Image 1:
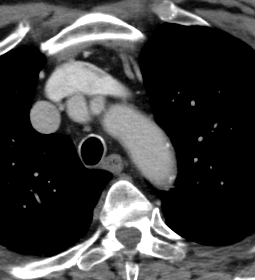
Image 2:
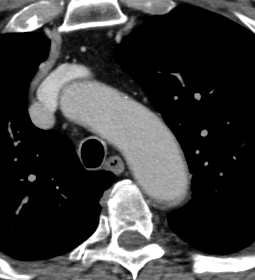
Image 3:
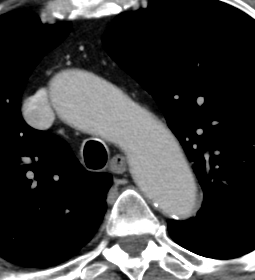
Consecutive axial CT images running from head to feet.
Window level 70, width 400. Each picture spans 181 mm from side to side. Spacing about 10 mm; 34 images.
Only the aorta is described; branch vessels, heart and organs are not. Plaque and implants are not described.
Images 1 to 3: aortic arch.
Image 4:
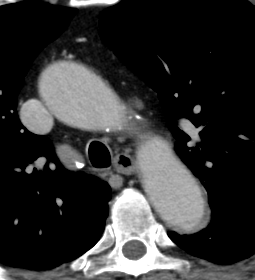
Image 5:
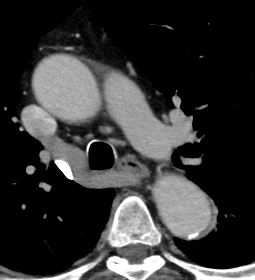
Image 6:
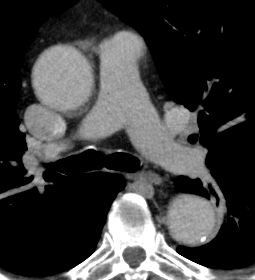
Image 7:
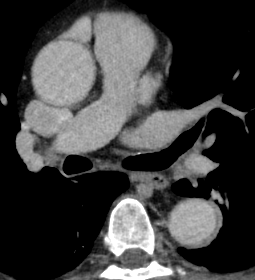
Images 4-7 pass through the ascending aorta, aortic arch and descending thoracic aorta.
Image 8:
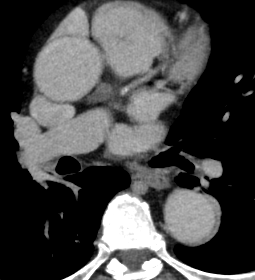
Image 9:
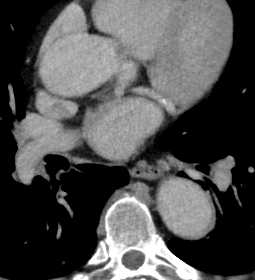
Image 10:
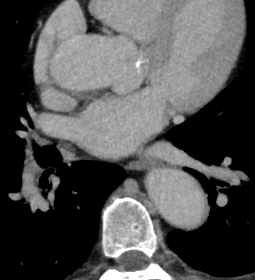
Images 8 to 10: ascending aorta and descending thoracic aorta.
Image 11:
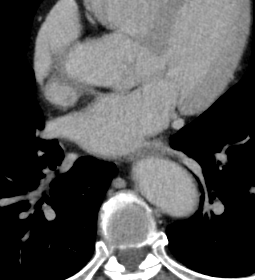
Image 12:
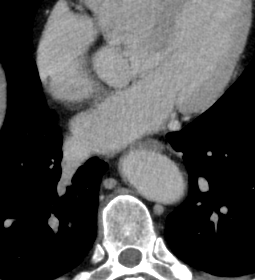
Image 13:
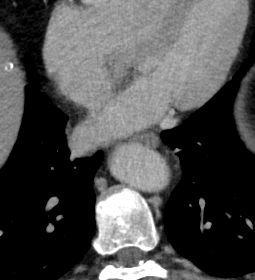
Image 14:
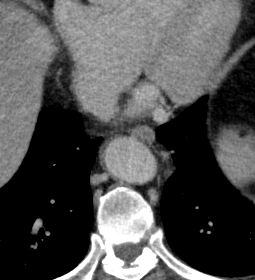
Images 11 to 14: proximal ascending aorta and descending thoracic aorta.
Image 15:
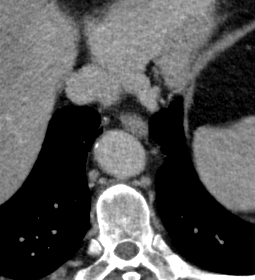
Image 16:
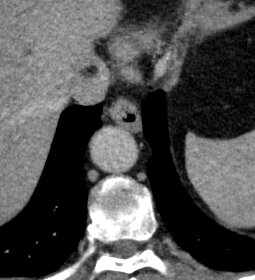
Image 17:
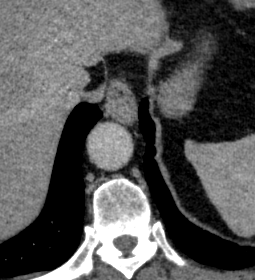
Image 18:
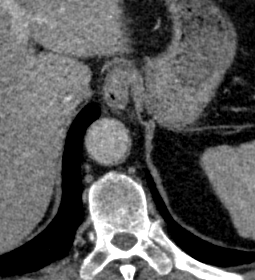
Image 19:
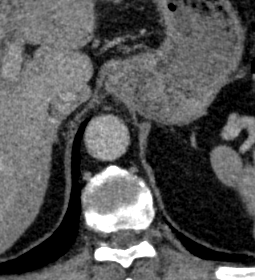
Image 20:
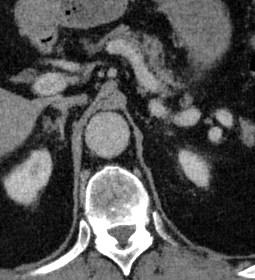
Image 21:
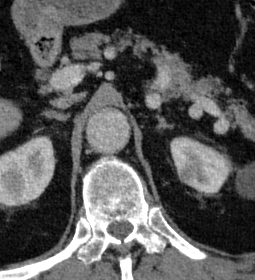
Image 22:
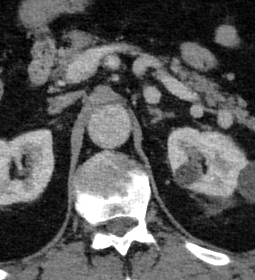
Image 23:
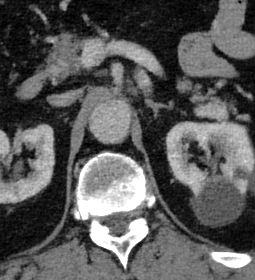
Images 21-23 pass through the abdominal aorta.
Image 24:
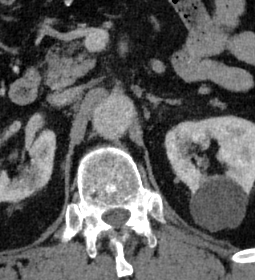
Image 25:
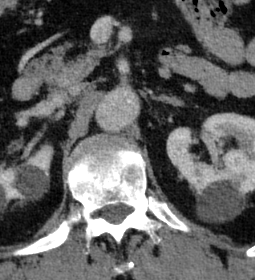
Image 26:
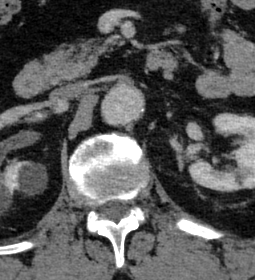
Images 24 to 26: abdominal aorta.
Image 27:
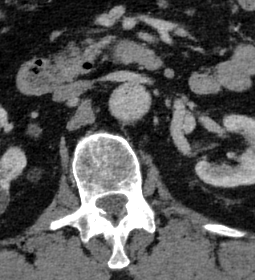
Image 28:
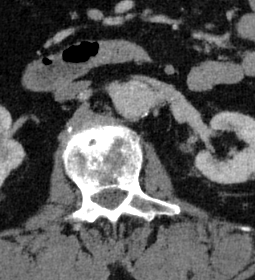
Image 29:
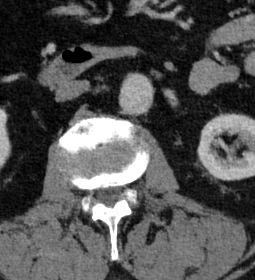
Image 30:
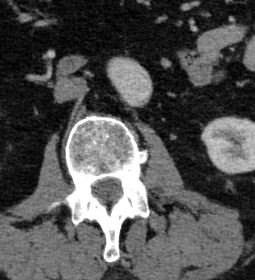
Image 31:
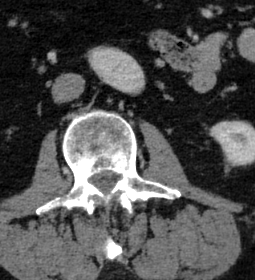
Images 27 to 31: abdominal aorta.
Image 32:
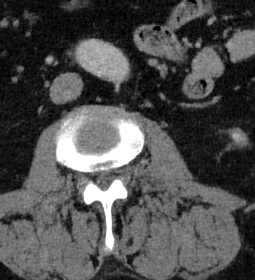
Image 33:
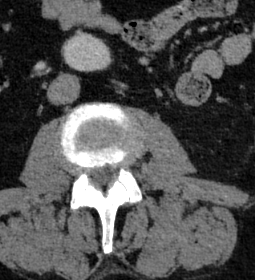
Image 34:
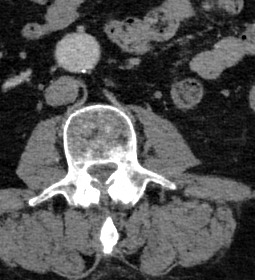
Images 32-34 pass through the abdominal aorta and aortic bifurcation.
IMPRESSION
Contrast-enhanced, venous phase. The aortic blood measures about 130 HU. No aneurysm or dissection.